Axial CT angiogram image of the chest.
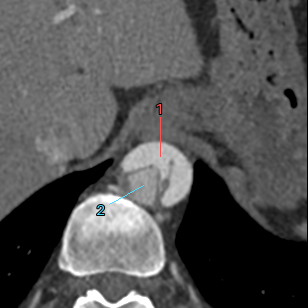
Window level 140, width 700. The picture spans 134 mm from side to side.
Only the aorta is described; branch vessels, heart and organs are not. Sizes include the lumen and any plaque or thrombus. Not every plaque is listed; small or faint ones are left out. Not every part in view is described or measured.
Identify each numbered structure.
1. False lumen of the descending aorta.
2. True lumen of the descending aorta.
Dissection of the descending aorta.